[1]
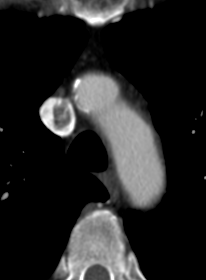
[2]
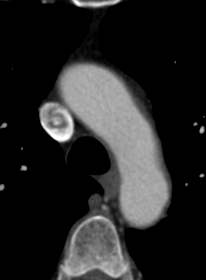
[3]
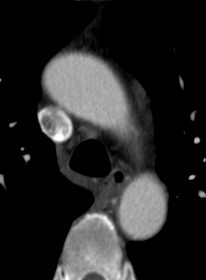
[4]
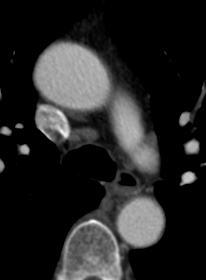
Axial CT angiogram series of the aorta from top to bottom.
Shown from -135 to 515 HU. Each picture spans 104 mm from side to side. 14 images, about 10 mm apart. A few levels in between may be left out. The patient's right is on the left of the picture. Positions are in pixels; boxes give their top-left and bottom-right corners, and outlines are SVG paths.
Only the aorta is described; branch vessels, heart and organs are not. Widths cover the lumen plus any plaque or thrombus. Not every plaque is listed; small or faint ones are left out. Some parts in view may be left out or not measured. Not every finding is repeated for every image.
Image 2. Aortic arch outline M77 64H92L101 68H121L142 86L148 115L169 178L167 200L160 213L148 224H132L124 216L120 206L121 177L115 155L108 144L66 106L62 97L60 78L70 67Z: not aneurysmal, dissected or narrowed, cut lengthwise, about 33 mm wide. Non-calcified wall material: (x=163, y=168).
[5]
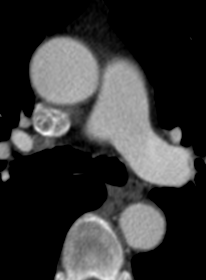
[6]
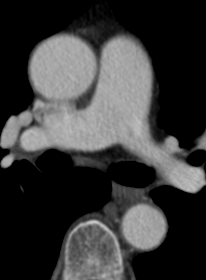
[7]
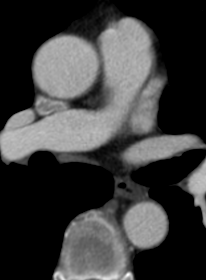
Image 6. Ascending aorta x1=30 y1=35 x2=97 y2=103: single lumen, without aneurysm or stenosis, about 34 mm across. Descending thoracic aorta x1=121 y1=204 x2=166 y2=248: single lumen, without aneurysm or stenosis, about 22 mm across.
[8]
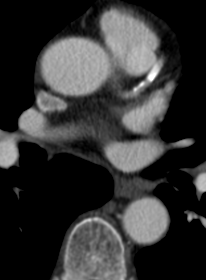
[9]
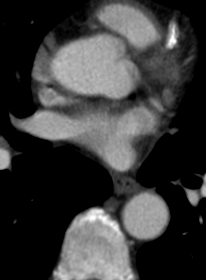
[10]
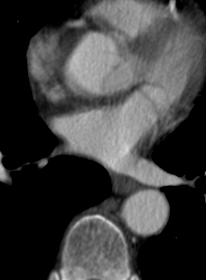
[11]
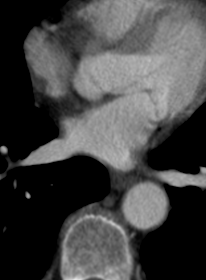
Image 11. Descending thoracic aorta x1=123 y1=182 x2=166 y2=228: single lumen, without aneurysm or stenosis, 24 x 22 mm.
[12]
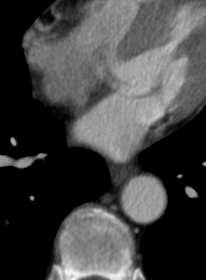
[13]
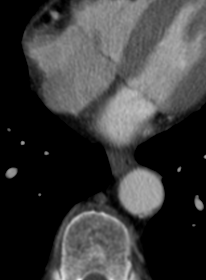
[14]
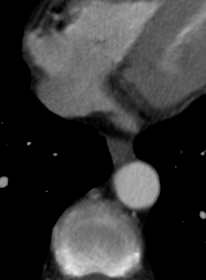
Image 12. Descending thoracic aorta x1=123 y1=177 x2=164 y2=221: single lumen, without aneurysm or stenosis, diameter about 22 mm.
Summary:
No aneurysm, dissection or stenosis on these images. Atherosclerosis, with calcified plaque and non-calcified plaque or thrombus.